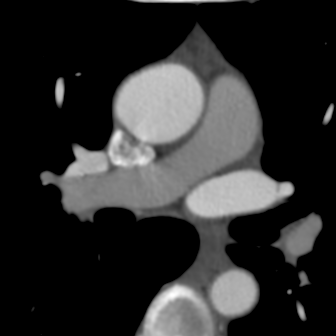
CT angiography of the chest, axial slice.
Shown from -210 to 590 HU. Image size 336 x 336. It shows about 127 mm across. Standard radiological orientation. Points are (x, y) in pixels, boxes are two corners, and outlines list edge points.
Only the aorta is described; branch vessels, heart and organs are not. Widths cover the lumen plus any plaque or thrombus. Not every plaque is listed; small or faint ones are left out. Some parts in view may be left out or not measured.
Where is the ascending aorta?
Outline (167, 64) (181, 66) (193, 75) (201, 88) (201, 109) (195, 120) (174, 138) (141, 141) (118, 116) (118, 97) (131, 79) (144, 71).
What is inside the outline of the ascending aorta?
Patent lumen: about 380 HU.
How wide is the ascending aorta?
33 x 28 mm.
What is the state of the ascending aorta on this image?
Single lumen, without aneurysm or stenosis.
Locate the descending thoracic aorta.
Outline (228, 270) (245, 272) (255, 284) (254, 302) (236, 315) (219, 313) (210, 300) (212, 284).
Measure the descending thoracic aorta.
Measuring 18 by 17 mm.
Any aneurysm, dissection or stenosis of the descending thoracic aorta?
Unremarkable.
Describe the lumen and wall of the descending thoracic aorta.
Patent lumen: about 340 HU.